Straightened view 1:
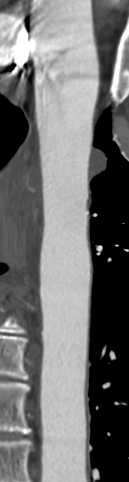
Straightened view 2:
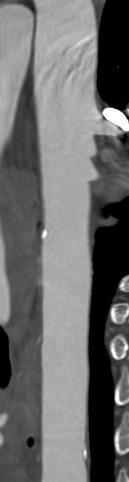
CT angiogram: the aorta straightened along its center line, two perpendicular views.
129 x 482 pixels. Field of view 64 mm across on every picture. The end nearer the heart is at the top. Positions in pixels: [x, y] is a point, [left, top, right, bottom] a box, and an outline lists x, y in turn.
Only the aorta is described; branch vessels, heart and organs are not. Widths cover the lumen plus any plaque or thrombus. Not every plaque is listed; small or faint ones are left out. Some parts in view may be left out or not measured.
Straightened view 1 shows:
Aorta from the ascending part to the descending thoracic part [32, 0, 99, 481]: no aneurysm, dissection or stenosis, greatest width here about 32 mm. Non-calcified wall material: [88, 471].
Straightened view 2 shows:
Aorta from the ascending part to the descending thoracic part [34, 0, 101, 481]: single lumen, without aneurysm or stenosis, up to about 31 mm wide on this picture. Calcified plaque: [44, 234]; [84, 452].
IMPRESSION
No aneurysm, dissection or stenosis here. Atherosclerosis, with calcified and non-calcified wall material.